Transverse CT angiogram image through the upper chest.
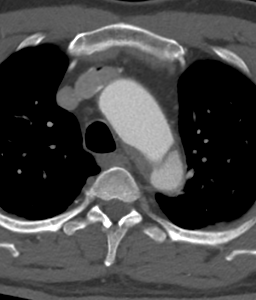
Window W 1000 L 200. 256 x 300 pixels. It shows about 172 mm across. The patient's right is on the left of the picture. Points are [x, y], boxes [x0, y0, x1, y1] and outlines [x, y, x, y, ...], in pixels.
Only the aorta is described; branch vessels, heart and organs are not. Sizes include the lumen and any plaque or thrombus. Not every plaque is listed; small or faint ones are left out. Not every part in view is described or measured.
Findings:
Aortic arch outline [116, 80, 130, 80, 138, 84, 152, 97, 160, 108, 177, 146, 177, 154, 182, 168, 181, 182, 174, 189, 159, 189, 153, 185, 149, 176, 129, 153, 125, 143, 100, 108, 99, 98, 103, 90]: partly dissected, cut lengthwise, about 33 mm wide. Patent lumen: [129, 108]; [155, 142]; [168, 176]. Non-calcified plaque or thrombus: outline [127, 144, 137, 149, 150, 163, 154, 165, 156, 163, 159, 164, 159, 166, 154, 165, 150, 174, 146, 174, 127, 150]; outline [174, 143, 176, 144, 177, 149, 171, 152, 168, 152, 168, 150].
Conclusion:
Dissection in part of the aortic arch.